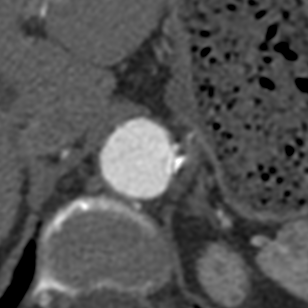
Axial CT angiography image of the aorta.
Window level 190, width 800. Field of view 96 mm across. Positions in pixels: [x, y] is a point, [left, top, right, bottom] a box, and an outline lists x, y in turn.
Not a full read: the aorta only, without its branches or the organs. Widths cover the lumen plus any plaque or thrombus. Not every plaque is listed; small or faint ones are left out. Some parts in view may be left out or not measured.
FINDINGS
Aorta [102, 119, 185, 196]: single lumen, without aneurysm or stenosis, diameter about 24 mm.
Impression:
No aneurysm, dissection or stenosis here.